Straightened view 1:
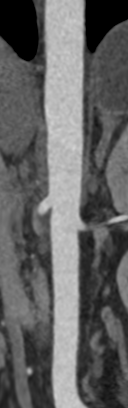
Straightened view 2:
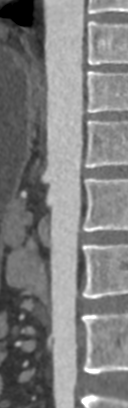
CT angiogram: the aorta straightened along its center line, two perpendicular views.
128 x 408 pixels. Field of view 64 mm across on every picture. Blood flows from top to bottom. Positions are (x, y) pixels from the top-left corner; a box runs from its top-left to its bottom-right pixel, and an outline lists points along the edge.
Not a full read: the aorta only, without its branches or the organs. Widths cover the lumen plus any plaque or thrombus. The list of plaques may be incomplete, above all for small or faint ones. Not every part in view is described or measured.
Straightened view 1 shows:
Aorta from the descending thoracic part to the abdominal part (42, 0)-(85, 407): normal, up to about 18 mm wide on this picture.
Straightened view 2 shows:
Aorta from the descending thoracic part to the abdominal part (42, 0)-(83, 407): normal, up to about 19 mm wide on this picture.
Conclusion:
Normal aorta here.